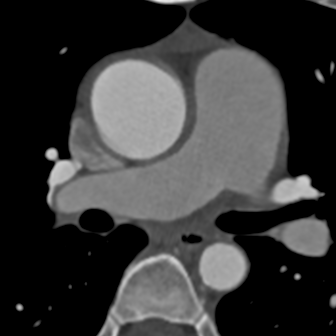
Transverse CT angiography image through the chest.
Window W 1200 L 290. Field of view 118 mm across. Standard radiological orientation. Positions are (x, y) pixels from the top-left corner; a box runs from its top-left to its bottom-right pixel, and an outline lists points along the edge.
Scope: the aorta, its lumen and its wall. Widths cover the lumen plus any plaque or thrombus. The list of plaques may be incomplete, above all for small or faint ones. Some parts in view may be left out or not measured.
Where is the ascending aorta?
Outline (125, 61) (140, 61) (165, 73) (179, 87) (183, 99) (183, 121) (177, 136) (163, 150) (150, 156) (128, 156) (122, 152) (101, 131) (95, 119) (97, 79) (111, 65).
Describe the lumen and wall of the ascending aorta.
Contrast-filled lumen: about 470 HU.
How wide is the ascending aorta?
Diameter about 33 mm.
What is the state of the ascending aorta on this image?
Single lumen, without aneurysm or stenosis.
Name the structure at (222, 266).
Contrast-filled lumen of the descending aorta.
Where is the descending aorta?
Outline (215, 245) (232, 247) (244, 261) (244, 271) (230, 286) (212, 286) (201, 278) (203, 255).
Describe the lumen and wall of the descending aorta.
Contrast-filled lumen: about 460 HU.
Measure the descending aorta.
Measuring 16 by 15 mm.
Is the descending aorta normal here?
Single lumen, without aneurysm or stenosis.